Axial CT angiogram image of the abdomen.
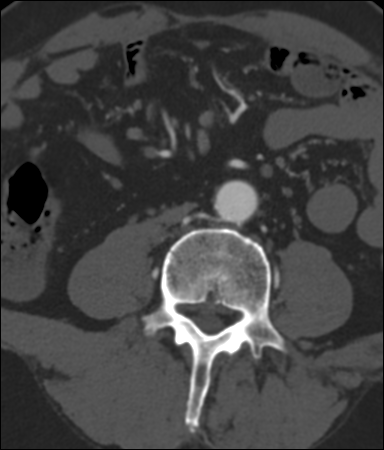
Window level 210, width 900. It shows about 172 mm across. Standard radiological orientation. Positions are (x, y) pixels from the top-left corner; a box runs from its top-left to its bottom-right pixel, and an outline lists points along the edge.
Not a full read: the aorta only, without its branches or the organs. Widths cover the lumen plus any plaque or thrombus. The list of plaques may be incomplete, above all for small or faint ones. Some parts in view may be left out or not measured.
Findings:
Abdominal aorta (215, 182)-(255, 221): single lumen, without aneurysm or stenosis, diameter about 18 mm. Lumen: about 350 HU.
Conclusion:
No aneurysm, dissection or stenosis here.